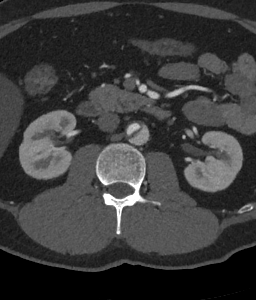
Axial CT angiogram image of the abdomen.
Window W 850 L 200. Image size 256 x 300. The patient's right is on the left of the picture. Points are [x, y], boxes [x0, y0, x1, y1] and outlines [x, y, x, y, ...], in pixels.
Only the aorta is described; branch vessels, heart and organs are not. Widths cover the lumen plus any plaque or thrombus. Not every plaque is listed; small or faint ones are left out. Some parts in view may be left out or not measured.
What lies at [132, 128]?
True lumen of the abdominal aorta.
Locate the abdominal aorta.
Outline [133, 123, 144, 125, 147, 129, 148, 136, 145, 142, 135, 144, 129, 140, 127, 129, 129, 125].
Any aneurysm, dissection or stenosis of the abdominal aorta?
Dissection.
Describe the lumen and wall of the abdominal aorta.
True lumen: [132, 128], along the right anterior wall. False lumen: [142, 136], along the left posterior wall, about 240 HU.